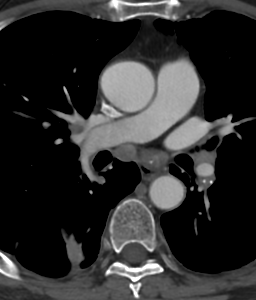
Axial CT angiography image of the chest.
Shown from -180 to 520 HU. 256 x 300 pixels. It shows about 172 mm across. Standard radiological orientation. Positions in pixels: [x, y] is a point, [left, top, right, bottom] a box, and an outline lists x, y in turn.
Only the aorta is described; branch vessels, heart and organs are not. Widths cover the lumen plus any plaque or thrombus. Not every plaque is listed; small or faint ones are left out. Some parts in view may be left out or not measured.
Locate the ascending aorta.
Outline [124, 62, 142, 64, 150, 71, 153, 77, 153, 91, 149, 100, 144, 106, 133, 111, 124, 110, 112, 102, 105, 95, 101, 85, 101, 77, 104, 71, 112, 65].
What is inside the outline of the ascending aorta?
Contrast-filled lumen: near 290 HU.
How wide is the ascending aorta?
About 34 mm across.
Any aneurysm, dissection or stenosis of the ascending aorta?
Single lumen, without aneurysm or stenosis.
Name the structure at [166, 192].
Contrast-filled lumen of the descending thoracic aorta.
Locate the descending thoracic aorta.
Outline [161, 177, 170, 177, 180, 182, 184, 187, 184, 196, 174, 207, 161, 207, 157, 205, 151, 197, 153, 183].
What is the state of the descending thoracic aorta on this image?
No aneurysm, dissection or stenosis.
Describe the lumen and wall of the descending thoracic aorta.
Contrast-filled lumen: near 270 HU.
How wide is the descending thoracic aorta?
About 22 mm across.